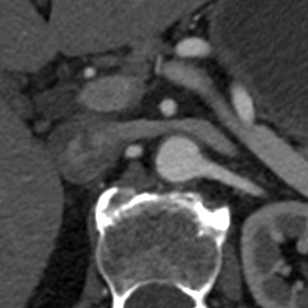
Axial CT angiogram image of the abdomen.
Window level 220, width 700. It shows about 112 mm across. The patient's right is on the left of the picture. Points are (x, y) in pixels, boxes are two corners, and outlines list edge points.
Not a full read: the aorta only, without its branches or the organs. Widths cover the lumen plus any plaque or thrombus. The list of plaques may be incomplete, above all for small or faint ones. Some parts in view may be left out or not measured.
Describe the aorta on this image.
Abdominal aorta: (156, 137)-(201, 181)
- finding: not aneurysmal, dissected or narrowed
- size: measuring 17 by 16 mm